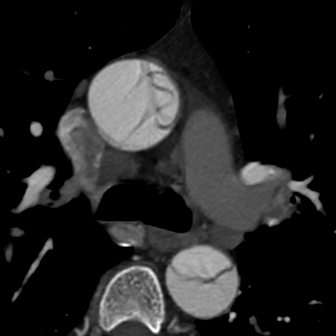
CT angiogram of the chest, axial slice.
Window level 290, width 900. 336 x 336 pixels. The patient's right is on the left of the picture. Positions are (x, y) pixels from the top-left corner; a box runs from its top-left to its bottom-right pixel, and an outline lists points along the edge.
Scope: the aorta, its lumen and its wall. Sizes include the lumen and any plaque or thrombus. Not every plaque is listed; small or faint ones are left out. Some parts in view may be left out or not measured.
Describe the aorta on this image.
Ascending aorta: (89, 59)-(178, 150)
- finding: dissected, with a true and a false lumen
- true lumen: outline (146, 61) (150, 66) (156, 65) (162, 69) (160, 73) (167, 76) (178, 94) (178, 108) (170, 123) (161, 121) (155, 115) (154, 112) (161, 108) (154, 107) (153, 71) (146, 68), along the left wall, about 420 HU
- false lumen: (122, 107), about 430 HU
Descending thoracic aorta: (166, 244)-(237, 317)
- finding: dissection
- true lumen: outline (201, 244) (212, 246) (228, 257) (228, 263) (217, 274) (198, 275) (186, 263) (186, 249), along the anterior wall
- false lumen: (197, 296), about 370 HU
Stanford type A dissection, since it involves the ascending aorta.